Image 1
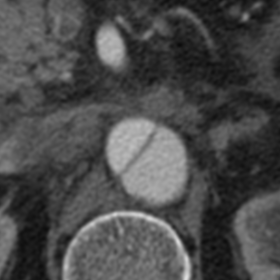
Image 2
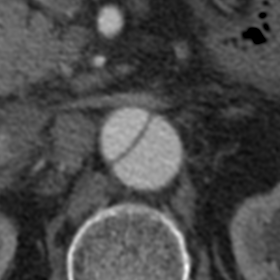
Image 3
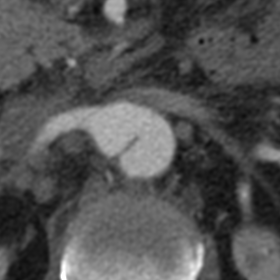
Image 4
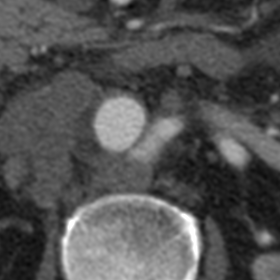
CT angiogram of the aorta, axial stack going downward.
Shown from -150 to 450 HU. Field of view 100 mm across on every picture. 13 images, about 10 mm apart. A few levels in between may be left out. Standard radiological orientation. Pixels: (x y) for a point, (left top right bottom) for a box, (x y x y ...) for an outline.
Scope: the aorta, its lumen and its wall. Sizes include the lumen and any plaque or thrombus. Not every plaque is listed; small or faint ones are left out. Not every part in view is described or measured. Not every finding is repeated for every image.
Image 2. Aorta (102 107 181 189): dissection, 32 x 26 mm. True lumen: (118 127), along the right anterior wall. False lumen: (150 156), on the left posterior side, near 230 HU.
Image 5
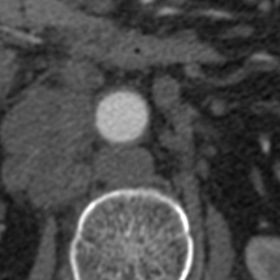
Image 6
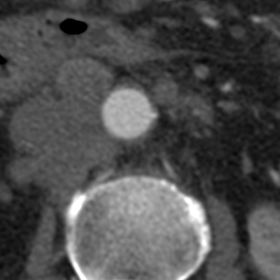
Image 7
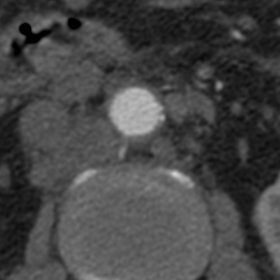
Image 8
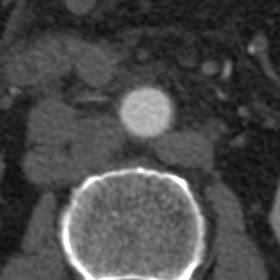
Image 5. Abdominal aorta (94 90 147 144): single lumen, without aneurysm or stenosis, diameter about 20 mm.
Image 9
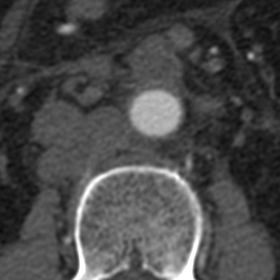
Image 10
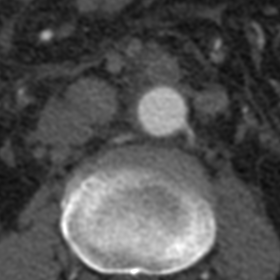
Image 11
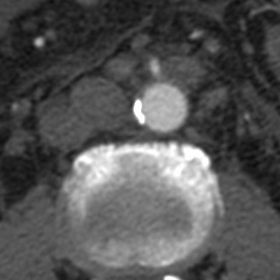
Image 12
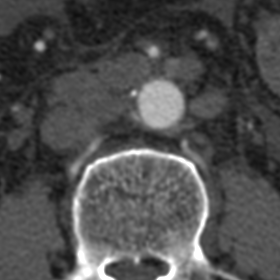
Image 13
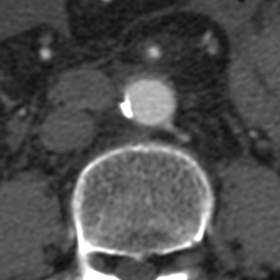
Image 10. Abdominal aorta (137 85 185 136): not aneurysmal, dissected or narrowed, about 18 mm across.
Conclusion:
Dissection of the aorta, seen from images 1 to 4, widest on image 2 (short axis about 26 mm). Calcified plaque.